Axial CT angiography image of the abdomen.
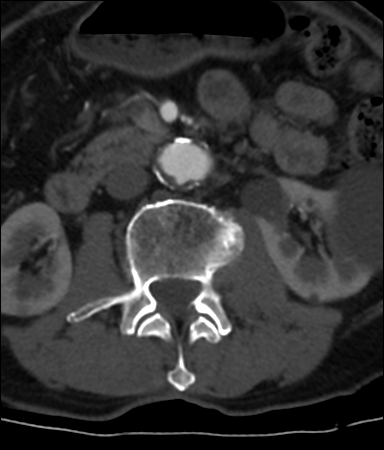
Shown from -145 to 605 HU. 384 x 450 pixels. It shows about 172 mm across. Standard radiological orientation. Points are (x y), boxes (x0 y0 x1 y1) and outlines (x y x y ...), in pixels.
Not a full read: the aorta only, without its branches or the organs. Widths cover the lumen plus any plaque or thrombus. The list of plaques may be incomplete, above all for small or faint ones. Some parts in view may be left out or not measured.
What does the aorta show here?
[{"segment": "abdominal aorta", "location": "(155 140 209 189)", "finding": "no aneurysm, dissection or stenosis", "size": "24 x 22 mm", "patent lumen": "(189 163)", "non-calcified plaque or thrombus": "(169 179), on the right posterior side, near 50 HU", "calcified plaque": "(160 178), along the right posterior wall; (182 140), along the anterior wall"}]